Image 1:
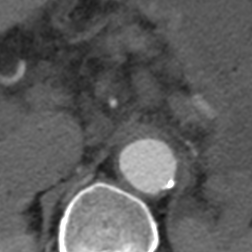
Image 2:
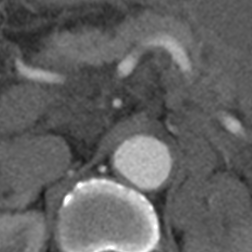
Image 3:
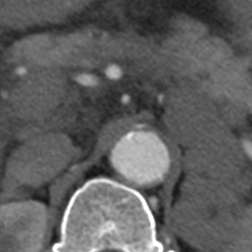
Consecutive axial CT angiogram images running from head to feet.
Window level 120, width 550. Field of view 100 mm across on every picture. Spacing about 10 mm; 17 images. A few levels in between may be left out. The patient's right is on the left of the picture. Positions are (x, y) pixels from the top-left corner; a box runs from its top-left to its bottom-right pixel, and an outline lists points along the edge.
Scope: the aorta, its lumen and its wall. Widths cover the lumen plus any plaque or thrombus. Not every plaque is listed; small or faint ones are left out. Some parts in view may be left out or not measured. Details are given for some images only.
Image 2. Aorta (114, 135)-(171, 188): not aneurysmal, dissected or narrowed, about 22 mm across.
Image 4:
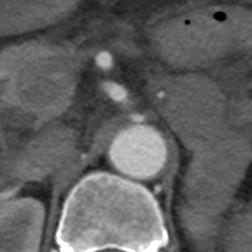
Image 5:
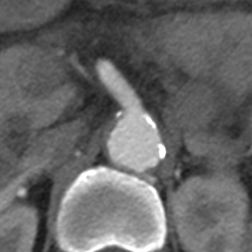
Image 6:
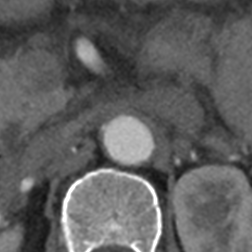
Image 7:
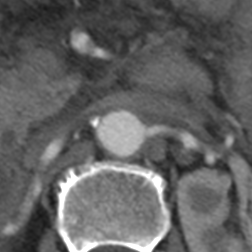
Image 7. Abdominal aorta (94, 108)-(150, 156): single lumen, without aneurysm or stenosis, about 20 mm across. Patent lumen: (121, 133). Calcified plaque: (95, 123), along the right wall.
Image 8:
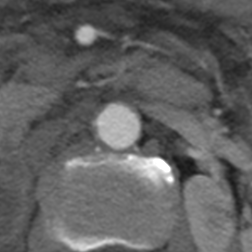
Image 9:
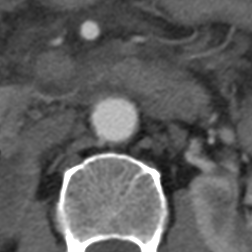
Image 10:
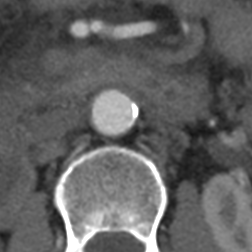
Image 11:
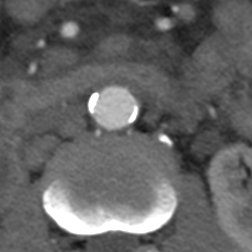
Image 8. Abdominal aorta (97, 105)-(139, 148): single lumen, without aneurysm or stenosis, 18 x 16 mm.
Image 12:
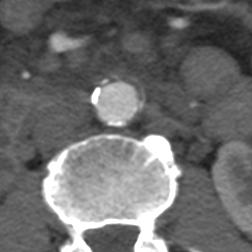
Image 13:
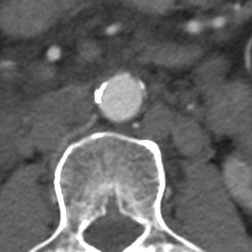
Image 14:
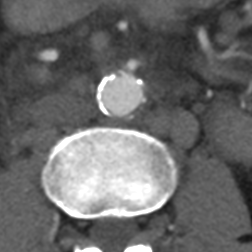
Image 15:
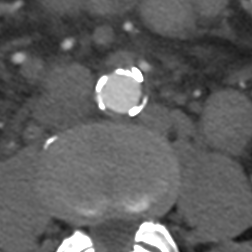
Image 13. Abdominal aorta (94, 75)-(145, 119): no aneurysm, dissection or stenosis, measuring 20 by 17 mm. Calcified plaque: (98, 94), along the right wall.
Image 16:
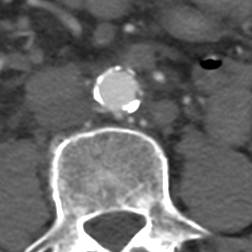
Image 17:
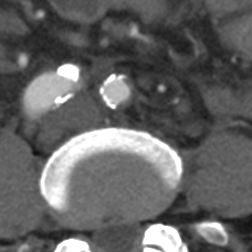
Image 17. Left iliac artery (115, 85): no dissection or stenosis seen.
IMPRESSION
No aneurysm, dissection or stenosis on these images. Atherosclerosis, with calcified plaque.